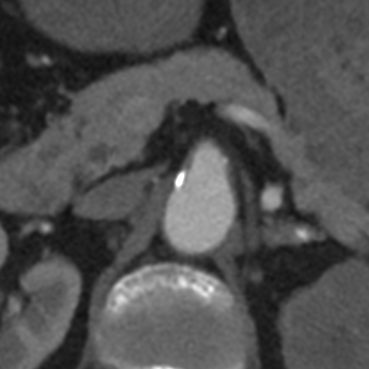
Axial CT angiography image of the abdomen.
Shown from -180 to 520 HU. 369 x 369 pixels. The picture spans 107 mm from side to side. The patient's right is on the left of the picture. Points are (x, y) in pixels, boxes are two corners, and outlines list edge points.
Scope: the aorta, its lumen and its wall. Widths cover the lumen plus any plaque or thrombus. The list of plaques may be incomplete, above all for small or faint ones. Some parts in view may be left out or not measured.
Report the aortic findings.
Abdominal aorta: outline (178, 176) (224, 178) (234, 195) (234, 213) (225, 238) (201, 253) (180, 251) (163, 229) (166, 201)
- finding: single lumen, without aneurysm or stenosis
- size: 24 x 20 mm
- wall calcification: (179, 180), along the right anterior wall